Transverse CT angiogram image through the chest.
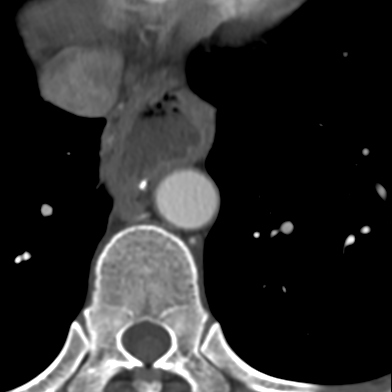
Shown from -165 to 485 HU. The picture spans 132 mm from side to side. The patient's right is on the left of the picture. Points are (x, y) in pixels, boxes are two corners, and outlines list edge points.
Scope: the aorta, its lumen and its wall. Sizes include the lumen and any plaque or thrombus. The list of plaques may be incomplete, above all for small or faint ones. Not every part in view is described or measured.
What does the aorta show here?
Descending thoracic aorta outline (182, 170) (204, 176) (216, 196) (212, 215) (198, 227) (178, 227) (158, 209) (160, 184): single lumen, without aneurysm or stenosis, about 20 mm across. Lumen: near 280 HU.